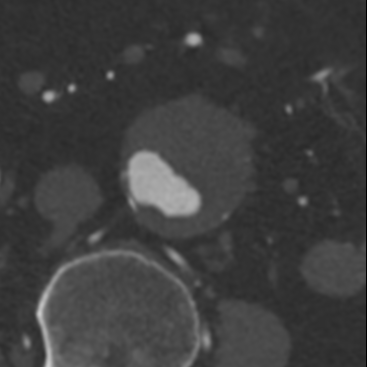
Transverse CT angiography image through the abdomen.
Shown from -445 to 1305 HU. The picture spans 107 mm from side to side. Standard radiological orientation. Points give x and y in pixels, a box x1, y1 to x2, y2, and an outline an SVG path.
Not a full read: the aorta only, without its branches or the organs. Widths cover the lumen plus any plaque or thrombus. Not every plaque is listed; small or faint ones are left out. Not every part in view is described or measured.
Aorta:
Abdominal aorta x1=121 y1=101 x2=254 y2=233: aneurysm, 40 x 38 mm. Lumen: (x=152, y=181), on the right posterior side. Non-calcified wall material: (x=206, y=146), around most of the circumference, about 40 HU.
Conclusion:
Aneurysm of the abdominal aorta. Non-calcified plaque or thrombus.